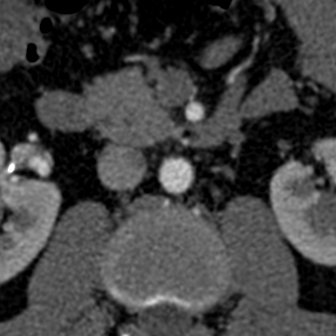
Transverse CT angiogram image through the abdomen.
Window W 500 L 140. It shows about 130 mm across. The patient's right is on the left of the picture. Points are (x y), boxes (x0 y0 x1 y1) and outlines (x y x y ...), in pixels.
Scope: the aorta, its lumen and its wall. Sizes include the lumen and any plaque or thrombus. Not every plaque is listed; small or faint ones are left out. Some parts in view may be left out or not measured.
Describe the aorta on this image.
Abdominal aorta: (161 160 191 192)
- finding: normal
- size: about 13 mm across